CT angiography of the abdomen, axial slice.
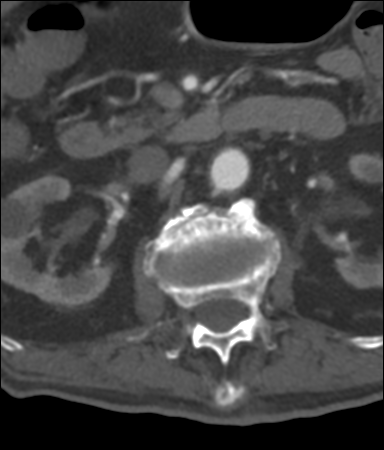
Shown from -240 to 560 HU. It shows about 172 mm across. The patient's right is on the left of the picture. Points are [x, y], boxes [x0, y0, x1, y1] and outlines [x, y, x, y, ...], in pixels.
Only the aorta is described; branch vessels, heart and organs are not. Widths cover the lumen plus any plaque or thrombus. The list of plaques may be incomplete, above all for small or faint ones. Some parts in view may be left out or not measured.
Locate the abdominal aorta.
Outline [228, 150, 236, 150, 245, 158, 246, 176, 234, 188, 219, 188, 213, 180, 212, 168, 215, 160].
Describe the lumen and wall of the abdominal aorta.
Lumen: near 350 HU.
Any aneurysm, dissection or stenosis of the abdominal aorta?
Single lumen, without aneurysm or stenosis.
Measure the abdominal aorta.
18 x 16 mm.